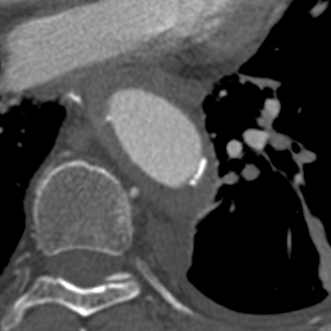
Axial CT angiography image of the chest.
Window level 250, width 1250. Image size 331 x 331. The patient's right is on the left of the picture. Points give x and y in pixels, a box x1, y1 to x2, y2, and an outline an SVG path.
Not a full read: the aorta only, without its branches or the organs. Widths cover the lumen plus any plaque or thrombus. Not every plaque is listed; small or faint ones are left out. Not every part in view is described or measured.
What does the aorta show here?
Descending thoracic aorta outline M126 80L151 83L166 96L185 103L200 120L211 150V180L205 193L190 206L164 208L148 199L125 176L102 141L93 108L112 87Z: non-enhancing wall thickening beside the lumen. Lumen: outline M127 90H142L163 99L193 127L200 141V159L193 176L177 185H169L158 181L132 160L116 132V116L111 113V99Z, 55% of the cross-section, near 430 HU. Wall thickening: outline M126 80L151 83L164 97L142 89H127L113 94L109 110L101 109L104 95Z, along the right anterior wall; outline M98 124L114 129L131 160L158 182L169 186L186 182L201 197L184 208H164L148 199L118 166L100 137Z, on the posterior side; outline M169 97L185 103L200 120L209 141L210 156L201 152L199 134L168 102Z, along the left anterior wall. Calcified plaque: (x=202, y=163), on the left posterior side.